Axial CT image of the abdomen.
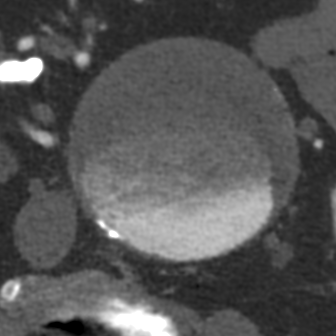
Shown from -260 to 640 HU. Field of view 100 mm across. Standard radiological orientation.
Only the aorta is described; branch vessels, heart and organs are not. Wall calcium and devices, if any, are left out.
The image passes through the abdominal aorta.
Arterial phase.